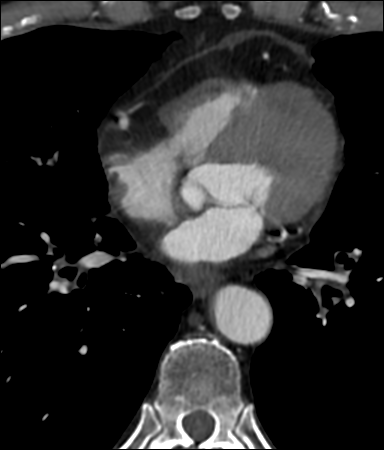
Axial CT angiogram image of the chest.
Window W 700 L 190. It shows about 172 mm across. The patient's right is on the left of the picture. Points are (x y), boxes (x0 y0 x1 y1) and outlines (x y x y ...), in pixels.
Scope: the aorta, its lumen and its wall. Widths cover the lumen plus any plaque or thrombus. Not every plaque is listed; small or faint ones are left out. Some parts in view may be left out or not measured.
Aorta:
Descending aorta (216 287 269 341): no aneurysm, dissection or stenosis, measuring 26 by 22 mm.
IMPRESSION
No aneurysm, dissection or stenosis here.